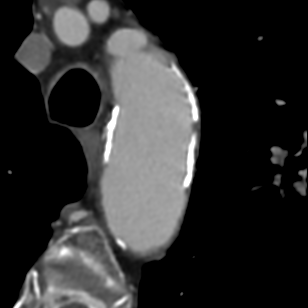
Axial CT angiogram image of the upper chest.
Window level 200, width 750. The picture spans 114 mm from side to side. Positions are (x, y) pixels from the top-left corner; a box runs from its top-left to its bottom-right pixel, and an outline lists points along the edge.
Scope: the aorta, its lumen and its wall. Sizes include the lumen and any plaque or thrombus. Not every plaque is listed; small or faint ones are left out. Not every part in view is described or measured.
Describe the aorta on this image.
Aortic arch outline (135, 33) (143, 33) (150, 44) (175, 61) (191, 85) (198, 110) (195, 171) (182, 217) (171, 239) (149, 254) (138, 254) (116, 243) (107, 227) (99, 188) (107, 124) (114, 106) (110, 77) (112, 52): no aneurysm, dissection or stenosis, cut lengthwise, about 34 mm wide. Wall calcification: (111, 124); (190, 160); (195, 115).